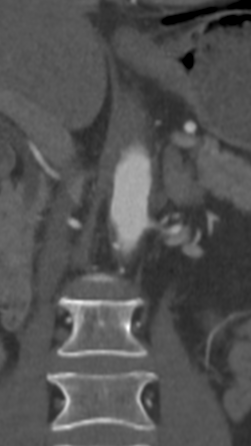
Coronal CT angiogram reformat of the abdominal aorta.
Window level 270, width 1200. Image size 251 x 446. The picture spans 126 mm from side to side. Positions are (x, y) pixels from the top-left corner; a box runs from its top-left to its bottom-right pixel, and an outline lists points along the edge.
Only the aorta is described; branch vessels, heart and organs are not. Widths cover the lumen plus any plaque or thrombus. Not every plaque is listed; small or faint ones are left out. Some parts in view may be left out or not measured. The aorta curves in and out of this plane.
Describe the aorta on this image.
Abdominal aorta (108, 145)-(154, 264): single lumen, without aneurysm or stenosis, cut off-center by this plane. Non-calcified wall material: (114, 235); (122, 255).